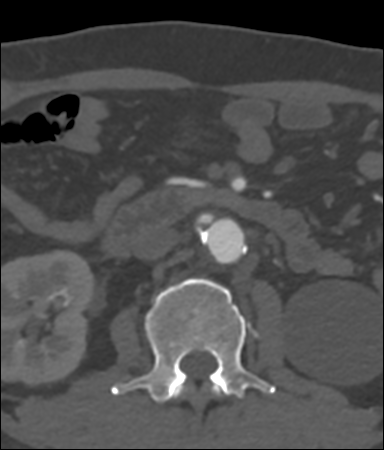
CT angiography of the abdomen, axial slice.
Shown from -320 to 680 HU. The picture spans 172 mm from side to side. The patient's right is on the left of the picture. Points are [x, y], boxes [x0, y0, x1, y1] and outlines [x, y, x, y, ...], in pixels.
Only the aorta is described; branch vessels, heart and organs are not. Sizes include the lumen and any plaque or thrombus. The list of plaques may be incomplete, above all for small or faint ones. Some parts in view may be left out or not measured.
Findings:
Abdominal aorta [200, 219, 246, 261]: not aneurysmal, dissected or narrowed, short axis about 17 mm (oblique cut). Calcified plaque: [204, 236], along the right wall; [244, 249], on the left posterior side.
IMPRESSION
No aneurysm, dissection or stenosis here. Atherosclerosis, with calcified plaque.